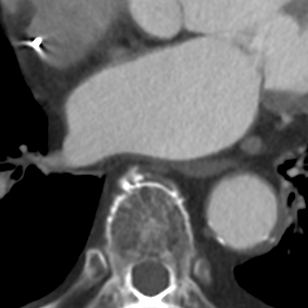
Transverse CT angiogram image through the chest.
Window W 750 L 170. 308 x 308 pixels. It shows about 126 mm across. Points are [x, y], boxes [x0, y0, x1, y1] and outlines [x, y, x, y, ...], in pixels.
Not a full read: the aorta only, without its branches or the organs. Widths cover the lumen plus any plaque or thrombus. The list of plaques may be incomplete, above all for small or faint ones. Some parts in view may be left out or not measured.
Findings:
Descending aorta outline [239, 177, 257, 180, 272, 193, 275, 219, 263, 242, 246, 246, 224, 245, 209, 225, 209, 207, 214, 192, 222, 184]: single lumen, without aneurysm or stenosis, 29 x 27 mm. Wall calcification: [221, 240], on the right posterior side.
IMPRESSION
No aneurysm, dissection or stenosis here. Atherosclerosis, with aortic wall calcification.